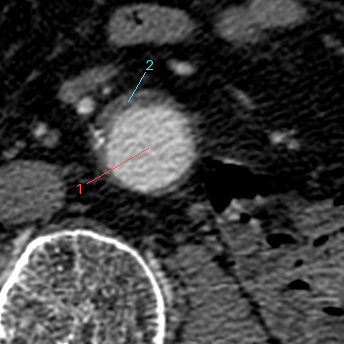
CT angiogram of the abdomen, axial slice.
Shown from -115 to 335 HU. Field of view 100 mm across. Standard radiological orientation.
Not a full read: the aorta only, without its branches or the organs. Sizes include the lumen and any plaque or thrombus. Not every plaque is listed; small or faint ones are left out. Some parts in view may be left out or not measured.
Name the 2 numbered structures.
1. Contrast-filled lumen of the abdominal aorta.
2. Non-calcified wall material in the abdominal aorta.
Mild dilatation of the abdominal aorta. Non-calcified plaque or thrombus.